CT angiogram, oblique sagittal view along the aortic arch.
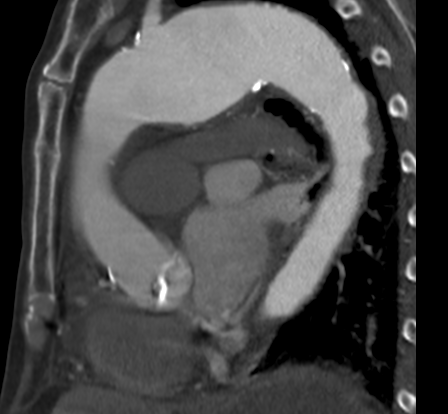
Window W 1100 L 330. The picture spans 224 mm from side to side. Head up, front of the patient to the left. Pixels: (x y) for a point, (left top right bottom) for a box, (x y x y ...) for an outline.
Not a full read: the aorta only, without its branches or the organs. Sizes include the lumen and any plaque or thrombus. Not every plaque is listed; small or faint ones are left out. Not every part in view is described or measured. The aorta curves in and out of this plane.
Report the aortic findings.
Ascending aorta outline (111 57 136 126 111 156 115 166 105 168 107 185 122 207 159 242 184 255 186 261 101 261 90 245 82 223 74 216 76 155 82 136 84 105 95 74): single lumen, without dissection or stenosis; this cut does not show the true width, cut off-center by this plane.
Aortic arch outline (208 0 260 0 300 12 325 30 359 86 301 102 261 86 231 108 244 114 188 128 137 126 113 55 135 32): aneurysmal dilatation, greatest width here about 54 mm. Non-calcified plaque or thrombus: outline (208 0 245 1 242 4 206 6); (220 116); (233 114). Wall calcification: (138 36); (257 86); (346 67).
Descending aorta outline (352 87 362 89 382 137 379 173 365 211 321 283 292 314 262 315 265 290 288 260 283 255 303 236 322 193 332 186 326 135 302 102): single lumen, without dissection or stenosis; this cut does not show the true width, cut off-center by this plane. Non-calcified plaque or thrombus: outline (314 114 321 120 322 129 327 132 326 134 316 128 318 125 313 121 312 115); outline (357 212 361 214 356 220 350 240 338 250 337 247); outline (369 107 374 113 372 118 380 128 382 143 379 152 381 155 379 173 372 183 372 191 366 194 362 190 364 183 362 173 367 168 364 162 372 153 371 138 366 125).